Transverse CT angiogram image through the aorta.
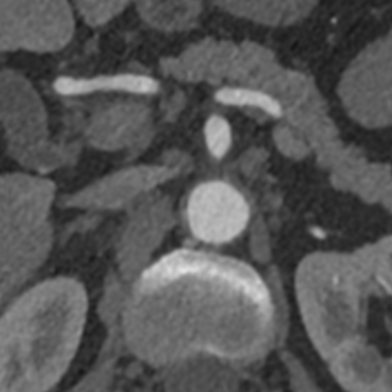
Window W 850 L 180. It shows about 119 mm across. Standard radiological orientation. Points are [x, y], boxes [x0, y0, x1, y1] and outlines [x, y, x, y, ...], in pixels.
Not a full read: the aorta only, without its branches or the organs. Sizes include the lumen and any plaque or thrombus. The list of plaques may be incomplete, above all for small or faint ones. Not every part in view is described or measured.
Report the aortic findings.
Aorta: [188, 183, 247, 241]
- finding: no aneurysm, dissection or stenosis
- size: about 18 mm across